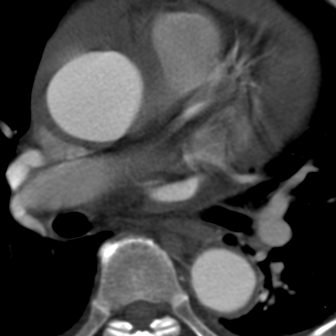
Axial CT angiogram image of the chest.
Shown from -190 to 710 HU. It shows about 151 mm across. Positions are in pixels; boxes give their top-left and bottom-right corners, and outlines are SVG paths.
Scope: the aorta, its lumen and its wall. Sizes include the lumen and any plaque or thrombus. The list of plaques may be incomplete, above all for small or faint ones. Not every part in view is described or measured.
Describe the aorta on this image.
[{"segment": "ascending aorta", "location": "outline M97 51H114L122 54L137 69L142 82V96L136 116L125 131L112 140L82 139L67 133L53 119L47 104V89L56 72L74 56Z", "finding": "mildly dilated", "size": "measuring 44 by 40 mm"},
{"segment": "descending aorta", "location": "outline M211 249L239 250L252 260L257 270V297L247 310L237 315H219L213 312L200 300L192 285V267L195 261Z", "finding": "mild dilatation", "size": "32 x 29 mm", "non-calcified wall material": "outline M255 286H258V294L254 303L237 315H228L229 311L236 310L247 302Z, on the left posterior side, near 80 HU"}]